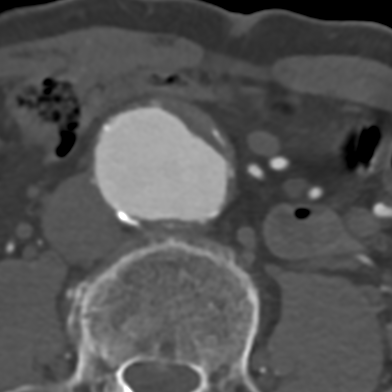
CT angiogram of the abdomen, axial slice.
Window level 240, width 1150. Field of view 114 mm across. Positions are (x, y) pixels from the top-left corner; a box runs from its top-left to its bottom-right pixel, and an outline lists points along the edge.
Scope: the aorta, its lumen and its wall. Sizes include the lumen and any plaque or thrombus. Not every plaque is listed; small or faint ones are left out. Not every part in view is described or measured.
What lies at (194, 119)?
Non-calcified plaque or thrombus in the abdominal aorta.
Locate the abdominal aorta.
(91, 103)-(233, 227).
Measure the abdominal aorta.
Measuring 42 by 36 mm.
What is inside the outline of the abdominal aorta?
Contrast-filled lumen: near 420 HU. Non-calcified plaque or thrombus: outline (166, 103) (183, 103) (200, 110) (206, 117) (203, 125) (214, 136) (215, 144) (190, 130) (177, 114) (165, 109), on the left anterior side. Wall calcification: (122, 216), along the right posterior wall.
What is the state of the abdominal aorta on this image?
Aneurysm.